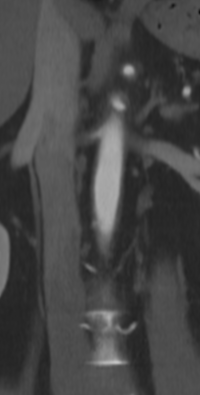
CT angiography of the abdomen, coronal view.
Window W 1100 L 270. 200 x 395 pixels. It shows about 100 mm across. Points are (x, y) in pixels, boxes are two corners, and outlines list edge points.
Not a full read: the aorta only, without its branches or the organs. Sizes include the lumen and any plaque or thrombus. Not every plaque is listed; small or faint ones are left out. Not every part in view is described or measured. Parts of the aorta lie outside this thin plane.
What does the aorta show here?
Abdominal aorta outline (111, 117) (117, 117) (122, 128) (122, 172) (113, 228) (109, 236) (103, 236) (97, 225) (93, 188) (100, 151) (99, 132): not aneurysmal, dissected or narrowed, up to about 13 mm wide on this picture.